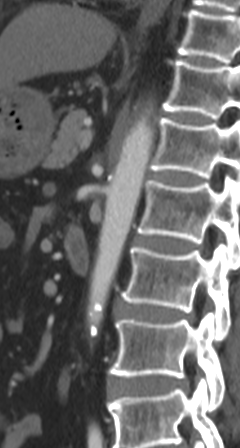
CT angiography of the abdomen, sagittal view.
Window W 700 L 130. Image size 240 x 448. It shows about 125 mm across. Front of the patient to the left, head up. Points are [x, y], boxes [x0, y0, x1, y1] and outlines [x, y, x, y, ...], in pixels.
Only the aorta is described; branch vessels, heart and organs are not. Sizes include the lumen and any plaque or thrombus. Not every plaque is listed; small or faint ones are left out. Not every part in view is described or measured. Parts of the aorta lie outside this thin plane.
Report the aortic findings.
Aorta from the diaphragm to the abdominal part outline [147, 96, 163, 97, 155, 102, 158, 129, 149, 145, 155, 153, 145, 163, 150, 169, 142, 172, 138, 189, 143, 192, 135, 199, 102, 314, 90, 321, 83, 308, 92, 304, 93, 249, 102, 242, 108, 204, 104, 183, 117, 170, 110, 162, 125, 131, 122, 123]: single lumen, without aneurysm or stenosis, only partly in this plane. Contrast-filled lumen: outline [139, 122, 143, 122, 149, 132, 147, 160, 128, 230, 107, 284, 102, 304, 96, 311, 99, 319, 93, 321, 89, 311, 92, 305, 94, 275, 101, 254, 102, 231, 107, 213, 108, 195, 106, 191, 113, 181, 121, 160, 123, 147, 126, 145, 126, 139]. Non-calcified wall material: [86, 308]; [97, 252]; [146, 112].